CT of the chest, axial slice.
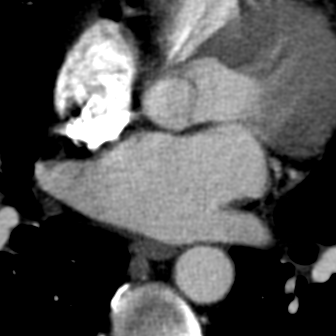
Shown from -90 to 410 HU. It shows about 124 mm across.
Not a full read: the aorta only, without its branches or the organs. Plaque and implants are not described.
The image passes through the proximal ascending aorta and descending aorta.
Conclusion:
Arterial phase. The aortic blood measures about 240 HU. Normal aorta.